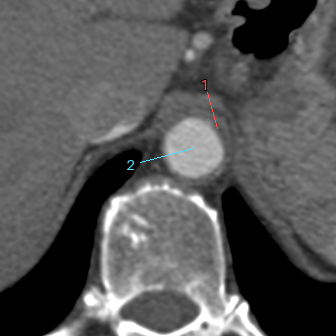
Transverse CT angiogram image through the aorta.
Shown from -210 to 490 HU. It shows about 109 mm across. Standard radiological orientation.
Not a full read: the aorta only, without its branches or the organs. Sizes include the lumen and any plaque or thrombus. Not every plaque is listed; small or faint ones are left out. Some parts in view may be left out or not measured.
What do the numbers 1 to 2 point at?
1. Non-calcified plaque or thrombus in the aorta.
2. Contrast-filled lumen of the aorta.
No aneurysm, dissection or stenosis here. Atherosclerosis, with non-calcified plaque or thrombus.